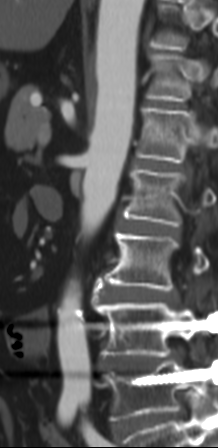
Sagittal CT angiography reformat of the abdominal aorta.
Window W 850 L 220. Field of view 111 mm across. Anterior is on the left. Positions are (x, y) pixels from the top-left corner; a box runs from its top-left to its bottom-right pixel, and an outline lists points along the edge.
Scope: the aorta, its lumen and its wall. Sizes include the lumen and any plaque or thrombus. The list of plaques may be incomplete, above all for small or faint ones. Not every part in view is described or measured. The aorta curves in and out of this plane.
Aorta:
Aorta from the descending thoracic part to the abdominal part outline (100, 0) (144, 1) (137, 30) (133, 120) (129, 144) (117, 183) (115, 198) (95, 230) (92, 233) (85, 233) (80, 215) (84, 201) (85, 168) (83, 160) (84, 153) (89, 147) (89, 136) (95, 121) (97, 96) (95, 64): not aneurysmal, dissected or narrowed, up to about 21 mm wide on this picture.
Abdominal aorta (58, 281)-(90, 408): no aneurysm, dissection or stenosis, up to about 15 mm wide on this picture. Wall calcification: (79, 313).
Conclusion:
No aneurysm, dissection or stenosis here. Atherosclerosis, with calcified plaque.